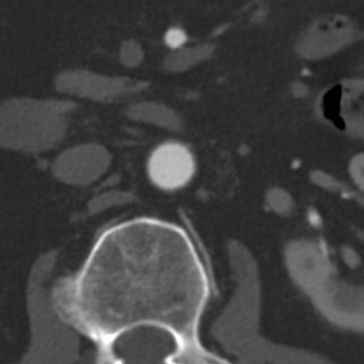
CT angiogram of the abdomen, axial slice.
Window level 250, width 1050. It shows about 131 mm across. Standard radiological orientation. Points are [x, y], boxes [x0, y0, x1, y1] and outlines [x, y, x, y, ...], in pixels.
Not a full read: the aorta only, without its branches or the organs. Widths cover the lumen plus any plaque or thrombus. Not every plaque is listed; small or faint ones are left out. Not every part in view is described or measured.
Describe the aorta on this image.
Abdominal aorta [148, 143, 195, 190]: no aneurysm, dissection or stenosis, about 17 mm across.